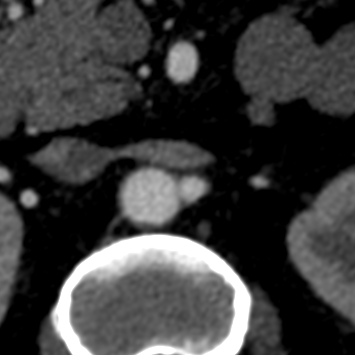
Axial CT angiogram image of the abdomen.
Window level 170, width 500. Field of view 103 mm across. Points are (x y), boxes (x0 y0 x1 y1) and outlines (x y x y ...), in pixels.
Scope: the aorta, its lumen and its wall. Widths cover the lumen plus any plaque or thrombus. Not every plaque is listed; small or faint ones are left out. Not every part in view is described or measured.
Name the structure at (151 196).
Patent lumen of the abdominal aorta.
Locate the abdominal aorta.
Outline (140 170 161 170 174 181 186 181 191 186 191 196 181 201 161 224 135 221 123 211 121 191).
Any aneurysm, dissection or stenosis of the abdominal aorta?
No aneurysm, dissection or stenosis.
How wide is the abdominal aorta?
Short axis about 16 mm (oblique cut).
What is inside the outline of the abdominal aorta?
Patent lumen: near 250 HU.